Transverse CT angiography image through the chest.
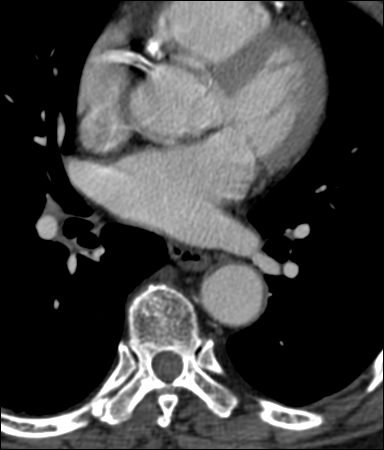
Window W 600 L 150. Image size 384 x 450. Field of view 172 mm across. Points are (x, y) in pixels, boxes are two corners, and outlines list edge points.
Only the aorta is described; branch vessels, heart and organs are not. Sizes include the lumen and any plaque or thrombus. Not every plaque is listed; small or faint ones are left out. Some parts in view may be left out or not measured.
FINDINGS
Descending aorta outline (228, 266) (246, 267) (260, 281) (260, 303) (257, 311) (248, 320) (240, 323) (222, 321) (204, 305) (203, 285) (218, 270): no aneurysm, dissection or stenosis, 26 x 26 mm. Patent lumen: near 210 HU.
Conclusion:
No aneurysm, dissection or stenosis here.